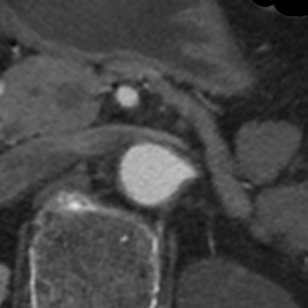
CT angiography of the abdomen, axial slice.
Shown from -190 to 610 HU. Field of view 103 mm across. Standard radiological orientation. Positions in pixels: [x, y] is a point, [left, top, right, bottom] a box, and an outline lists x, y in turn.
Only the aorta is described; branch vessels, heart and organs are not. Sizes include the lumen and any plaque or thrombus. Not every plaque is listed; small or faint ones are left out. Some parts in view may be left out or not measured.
Aorta:
Abdominal aorta [122, 145, 187, 202]: not aneurysmal, dissected or narrowed, measuring 22 by 19 mm. Contrast-filled lumen: about 360 HU.
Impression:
No aneurysm, dissection or stenosis here.